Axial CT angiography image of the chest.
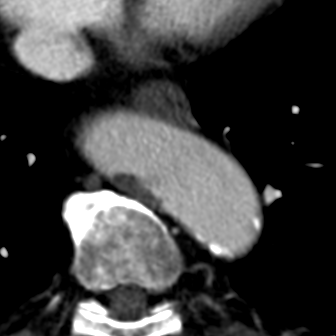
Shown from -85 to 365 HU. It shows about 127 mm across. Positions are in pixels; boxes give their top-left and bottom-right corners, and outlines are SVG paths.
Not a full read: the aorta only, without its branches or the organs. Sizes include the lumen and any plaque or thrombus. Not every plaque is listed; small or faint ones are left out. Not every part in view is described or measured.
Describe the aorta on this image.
Descending aorta outline M114 115H137L170 124L201 138L226 156L250 181L259 206L262 228L251 242L234 254L214 253L172 214L116 187L85 151L87 133L103 117Z: wider than usual, seen along its length, about 31 mm in width. Contrast-filled lumen: about 200 HU. Non-calcified wall material: outline M116 172L134 174L157 199H161L162 207H152L116 187L108 179Z. Wall calcification: (x=214, y=248); (x=256, y=223).